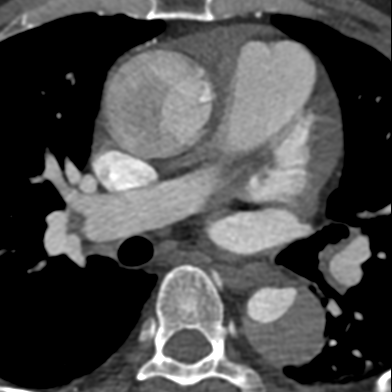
Axial CT angiography image of the chest.
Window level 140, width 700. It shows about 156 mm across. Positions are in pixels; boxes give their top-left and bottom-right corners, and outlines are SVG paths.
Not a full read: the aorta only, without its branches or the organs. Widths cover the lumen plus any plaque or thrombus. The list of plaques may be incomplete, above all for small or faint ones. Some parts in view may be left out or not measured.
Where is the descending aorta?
x1=247 y1=284 x2=325 y2=362.
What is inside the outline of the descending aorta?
True lumen: outline M267 287H291L295 289V295L281 315L268 322H261L249 315L247 305L257 291Z, on the right anterior side. False lumen: (x=295, y=334), about 80 HU.
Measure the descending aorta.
Diameter about 32 mm.
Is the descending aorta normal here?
Dissection, with two lumens.